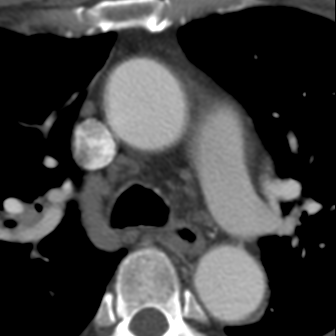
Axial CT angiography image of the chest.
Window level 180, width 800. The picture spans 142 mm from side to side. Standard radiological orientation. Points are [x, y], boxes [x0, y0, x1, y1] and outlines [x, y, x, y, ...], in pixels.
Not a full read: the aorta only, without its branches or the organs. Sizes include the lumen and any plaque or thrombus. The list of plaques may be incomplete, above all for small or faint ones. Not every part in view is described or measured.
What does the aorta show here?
Ascending aorta [108, 60, 183, 148]: borderline in width, below aneurysm size; no dissection or stenosis, 38 x 32 mm.
Descending aorta [196, 247, 262, 319]: no aneurysm, dissection or stenosis, about 29 mm across. Contrast-filled lumen: near 320 HU.